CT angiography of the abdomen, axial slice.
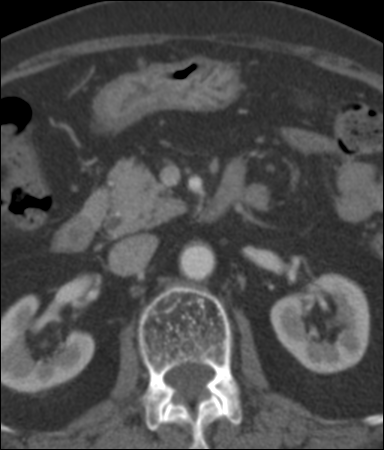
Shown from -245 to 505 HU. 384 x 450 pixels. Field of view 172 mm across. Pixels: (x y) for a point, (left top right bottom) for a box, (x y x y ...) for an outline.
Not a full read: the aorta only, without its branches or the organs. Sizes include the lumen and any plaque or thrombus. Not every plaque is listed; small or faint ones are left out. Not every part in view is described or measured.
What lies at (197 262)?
Patent lumen of the abdominal aorta.
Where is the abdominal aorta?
(183 248 212 276).
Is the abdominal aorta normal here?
Single lumen, without aneurysm or stenosis.
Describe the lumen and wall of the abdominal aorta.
Patent lumen: about 260 HU.
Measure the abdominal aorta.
Diameter about 13 mm.